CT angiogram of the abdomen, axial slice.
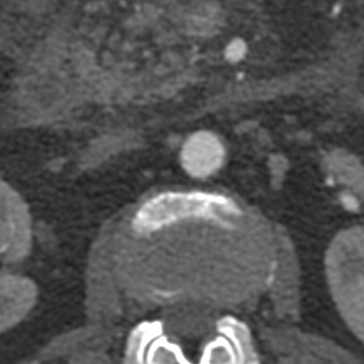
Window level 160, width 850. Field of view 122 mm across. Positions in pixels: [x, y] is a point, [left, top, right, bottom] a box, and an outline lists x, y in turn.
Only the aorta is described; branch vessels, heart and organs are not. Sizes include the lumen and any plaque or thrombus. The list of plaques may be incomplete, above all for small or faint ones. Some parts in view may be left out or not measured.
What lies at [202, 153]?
Lumen of the abdominal aorta.
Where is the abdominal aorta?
[182, 133, 223, 176].
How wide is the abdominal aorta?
About 14 mm across.
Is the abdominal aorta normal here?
Not aneurysmal, dissected or narrowed.
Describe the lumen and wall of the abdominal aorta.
Lumen: about 330 HU.